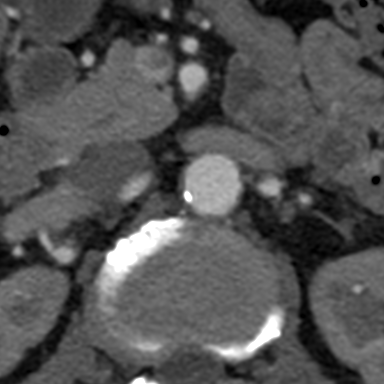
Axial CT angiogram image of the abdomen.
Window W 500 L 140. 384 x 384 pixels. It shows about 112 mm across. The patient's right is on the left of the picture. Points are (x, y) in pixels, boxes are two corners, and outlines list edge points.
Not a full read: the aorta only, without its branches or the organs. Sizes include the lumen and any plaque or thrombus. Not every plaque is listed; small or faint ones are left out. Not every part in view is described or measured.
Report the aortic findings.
[{"segment": "abdominal aorta", "location": "(179, 152)-(244, 218)", "finding": "not aneurysmal, dissected or narrowed", "size": "about 19 mm across", "patent lumen": "outline (204, 154) (225, 154) (237, 168) (242, 189) (223, 215) (197, 213) (192, 208) (192, 193) (185, 190) (185, 171)", "calcified plaque": "(187, 196), on the right posterior side"}]